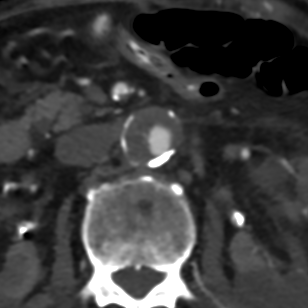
Transverse CT angiography image through the abdomen.
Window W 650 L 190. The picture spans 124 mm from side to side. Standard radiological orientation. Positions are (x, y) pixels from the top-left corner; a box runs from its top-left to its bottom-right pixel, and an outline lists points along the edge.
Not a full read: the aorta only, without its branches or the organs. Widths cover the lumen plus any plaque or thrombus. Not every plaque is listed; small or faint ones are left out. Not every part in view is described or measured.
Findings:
Abdominal aorta outline (147, 110) (170, 110) (179, 121) (179, 144) (169, 159) (157, 168) (148, 168) (144, 163) (128, 158) (121, 149) (121, 131) (126, 118) (133, 112): luminal narrowing, about 24 mm across. Patent lumen: outline (155, 127) (169, 132) (169, 146) (157, 154) (151, 150) (148, 141), on the left side, 15% of the cross-section, about 320 HU. Non-calcified wall material: (138, 135), about 50 HU. Calcified plaque: (158, 161), on the left posterior side.
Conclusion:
Stenosis of the abdominal aorta. Aortic wall calcification.